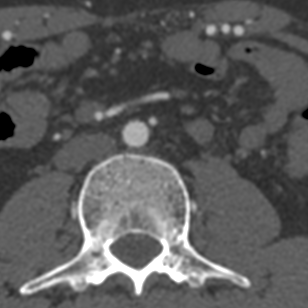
Transverse CT angiogram image through the abdomen.
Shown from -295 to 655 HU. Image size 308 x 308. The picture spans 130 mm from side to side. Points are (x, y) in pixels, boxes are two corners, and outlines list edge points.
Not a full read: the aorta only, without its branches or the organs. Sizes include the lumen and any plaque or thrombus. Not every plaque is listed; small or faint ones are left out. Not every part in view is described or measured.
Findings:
Abdominal aorta (124, 122)-(146, 145): single lumen, without aneurysm or stenosis, diameter about 10 mm. Patent lumen: about 350 HU.
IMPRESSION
No aneurysm, dissection or stenosis here.